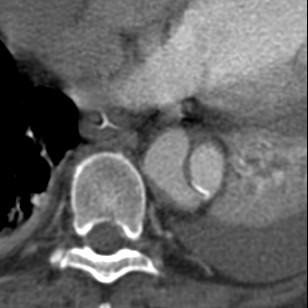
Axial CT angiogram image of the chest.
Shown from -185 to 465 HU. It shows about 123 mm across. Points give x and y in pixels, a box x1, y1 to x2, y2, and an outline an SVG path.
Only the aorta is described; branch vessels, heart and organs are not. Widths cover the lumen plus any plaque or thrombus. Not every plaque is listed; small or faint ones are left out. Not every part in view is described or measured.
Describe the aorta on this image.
Descending aorta outline M181 129L198 131L213 139L222 150L227 165L222 190L207 205L192 210L170 207L159 200L151 190L144 171V161L151 146L166 133Z: dissected, with a true and a false lumen, 33 x 32 mm. True lumen: outline M203 144L208 148L213 146L222 156V176L215 190L210 185H198L189 168L191 156Z, on the left side. False lumen: (x=164, y=161), on the right side, about 200 HU. Non-calcified wall material: outline M149 177L179 204L192 206L199 199H209L210 202L192 210L170 207L151 190Z, along the posterior wall; outline M183 129L206 134L217 143L216 147L203 143L195 149L189 159V178L183 177L181 168L188 151V138L183 134Z, on the anterior side. Calcified plaque: (x=200, y=189), on the left posterior side.